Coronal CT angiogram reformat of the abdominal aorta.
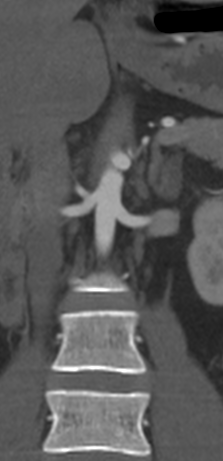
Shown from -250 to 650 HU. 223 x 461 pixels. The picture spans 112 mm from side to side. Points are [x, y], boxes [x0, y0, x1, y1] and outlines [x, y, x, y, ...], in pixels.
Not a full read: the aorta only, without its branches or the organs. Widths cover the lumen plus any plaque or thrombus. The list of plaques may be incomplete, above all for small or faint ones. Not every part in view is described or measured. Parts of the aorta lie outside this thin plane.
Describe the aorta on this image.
Abdominal aorta [96, 170, 121, 246]: not aneurysmal, dissected or narrowed, up to about 12 mm wide on this picture.